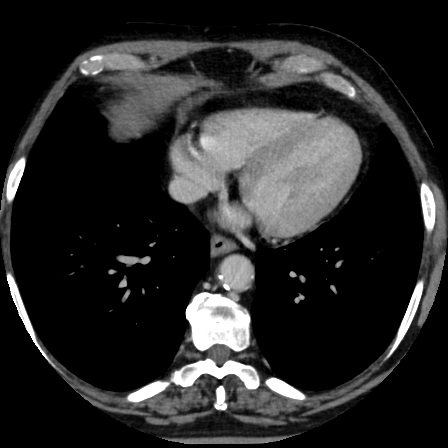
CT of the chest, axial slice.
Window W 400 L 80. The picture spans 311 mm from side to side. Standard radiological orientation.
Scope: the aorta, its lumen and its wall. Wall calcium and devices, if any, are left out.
Aortic parts shown: descending aorta.
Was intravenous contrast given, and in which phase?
Contrast-enhanced, venous phase. The aortic blood measures about 150 HU.
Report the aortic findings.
No aneurysm or dissection.